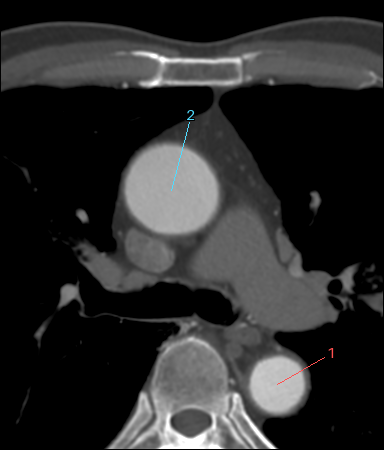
Transverse CT angiography image through the chest.
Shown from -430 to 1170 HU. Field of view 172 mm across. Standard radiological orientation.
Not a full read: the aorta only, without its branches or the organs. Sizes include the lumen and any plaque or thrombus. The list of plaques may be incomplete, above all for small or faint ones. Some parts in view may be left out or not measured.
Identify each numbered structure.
1. Lumen of the descending thoracic aorta.
2. Lumen of the ascending aorta.
Mild dilatation of the ascending aorta.